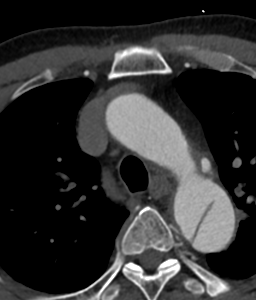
Transverse CT angiogram image through the upper chest.
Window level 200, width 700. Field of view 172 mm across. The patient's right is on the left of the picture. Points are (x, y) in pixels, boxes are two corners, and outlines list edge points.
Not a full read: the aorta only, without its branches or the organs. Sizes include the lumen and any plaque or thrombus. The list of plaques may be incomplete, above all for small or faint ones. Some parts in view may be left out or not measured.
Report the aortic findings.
Aortic arch outline (129, 94) (145, 97) (175, 122) (193, 161) (206, 159) (209, 162) (206, 176) (225, 193) (234, 216) (231, 236) (220, 249) (198, 250) (184, 236) (174, 214) (175, 197) (180, 184) (177, 174) (167, 166) (128, 147) (109, 130) (106, 120) (108, 105) (114, 99): partly dissected, cut lengthwise, about 37 mm wide. True lumen: (143, 127). False lumen: outline (219, 187) (225, 193) (233, 210) (233, 230) (229, 240) (220, 249) (213, 251) (211, 249) (210, 251) (198, 250) (192, 244) (205, 216) (216, 202) (214, 197), near 310 HU.